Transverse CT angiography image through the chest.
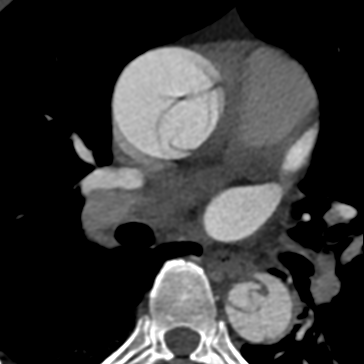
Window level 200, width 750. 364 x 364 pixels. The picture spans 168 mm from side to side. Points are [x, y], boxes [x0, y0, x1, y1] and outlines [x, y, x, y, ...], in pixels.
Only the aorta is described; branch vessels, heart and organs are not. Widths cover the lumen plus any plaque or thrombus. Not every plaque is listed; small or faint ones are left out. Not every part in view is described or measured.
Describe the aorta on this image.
Ascending aorta [113, 47, 224, 167]: dissection, with two lumens, 57 x 49 mm. True lumen: outline [215, 88, 221, 88, 224, 93, 222, 113, 215, 128, 196, 148, 188, 149, 184, 157, 175, 158, 164, 147, 159, 137, 158, 122, 161, 113, 171, 101, 184, 100, 185, 95, 199, 97], along the left posterior wall, about 370 HU. False lumen: outline [163, 47, 181, 47, 199, 53, 218, 69, 219, 77, 205, 93, 184, 94, 182, 91, 177, 91, 174, 94, 175, 98, 163, 108, 157, 122, 158, 137, 171, 158, 155, 158, 152, 163, 146, 164, 124, 152, 114, 139, 113, 95, 120, 75, 130, 62, 146, 52], on the right anterior side, near 370 HU.
Descending thoracic aorta [226, 274, 292, 341]: dissection, with two lumens, about 31 mm across. True lumen: outline [248, 281, 260, 284, 260, 289, 256, 290, 261, 294, 258, 306, 256, 309, 233, 306, 228, 301, 229, 291, 236, 284], on the right anterior side; outline [255, 274, 270, 275, 276, 278, 277, 283, 267, 286, 257, 279], on the anterior side. False lumen: [268, 319], along the left posterior wall, about 310 HU.
Stanford type A dissection, since it involves the ascending aorta.